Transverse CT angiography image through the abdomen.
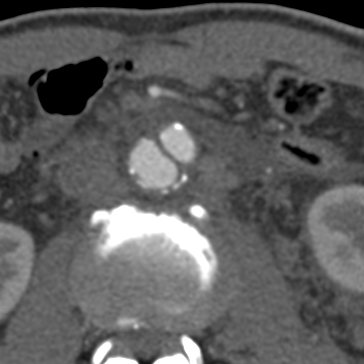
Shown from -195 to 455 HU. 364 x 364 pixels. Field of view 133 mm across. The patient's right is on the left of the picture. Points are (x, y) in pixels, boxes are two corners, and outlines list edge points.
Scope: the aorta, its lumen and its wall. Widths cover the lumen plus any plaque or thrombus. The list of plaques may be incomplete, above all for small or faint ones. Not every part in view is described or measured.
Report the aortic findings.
Abdominal aorta: (128, 119)-(195, 191)
- finding: dissection, with two lumens
- size: 27 x 23 mm
- true lumen: outline (169, 126) (184, 130) (191, 138) (193, 156) (187, 162) (174, 157) (163, 144) (160, 135), on the left anterior side
- false lumen: (152, 165), on the right posterior side, about 260 HU
- non-calcified wall material: (154, 135), on the anterior side; (190, 166), on the left side
- wall calcification: (178, 126), along the anterior wall